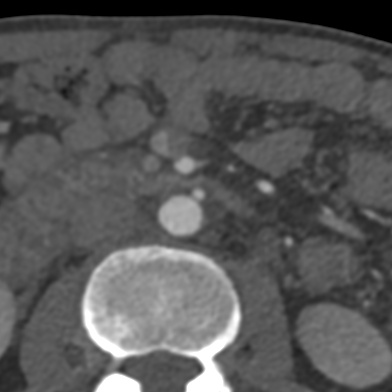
Transverse CT angiography image through the abdomen.
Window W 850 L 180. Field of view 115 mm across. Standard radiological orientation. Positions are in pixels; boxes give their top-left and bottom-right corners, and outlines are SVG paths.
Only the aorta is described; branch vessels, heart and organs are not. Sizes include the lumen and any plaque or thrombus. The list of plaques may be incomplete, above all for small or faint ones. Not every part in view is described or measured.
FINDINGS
Abdominal aorta outline M174 196H192L199 206V225L188 234H173L159 220L162 206Z: unremarkable, measuring 12 by 11 mm.
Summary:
Normal aorta here.